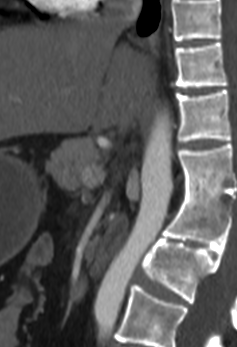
CT angiography of the abdomen, sagittal view.
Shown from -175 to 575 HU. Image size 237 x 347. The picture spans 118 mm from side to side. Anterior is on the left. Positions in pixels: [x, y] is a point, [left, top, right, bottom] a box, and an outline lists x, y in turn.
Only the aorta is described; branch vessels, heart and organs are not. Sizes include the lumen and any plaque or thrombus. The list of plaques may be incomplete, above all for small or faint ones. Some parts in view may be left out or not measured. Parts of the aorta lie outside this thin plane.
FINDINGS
Abdominal aorta outline [159, 112, 167, 112, 168, 123, 171, 126, 168, 129, 171, 132, 169, 144, 172, 153, 170, 160, 172, 187, 166, 214, 162, 226, 134, 267, 124, 289, 112, 327, 99, 327, 95, 314, 97, 294, 106, 272, 126, 244, 139, 214, 143, 195, 141, 186, 143, 158]: no aneurysm, dissection or stenosis, up to about 16 mm wide on this picture.
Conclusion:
No aneurysm, dissection or stenosis here.